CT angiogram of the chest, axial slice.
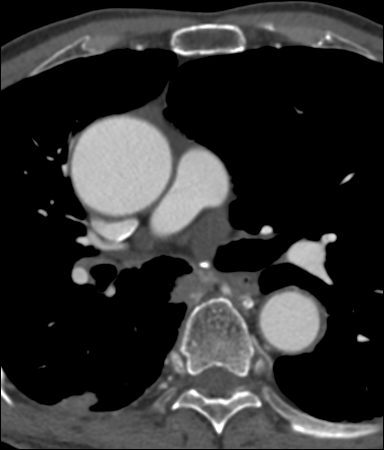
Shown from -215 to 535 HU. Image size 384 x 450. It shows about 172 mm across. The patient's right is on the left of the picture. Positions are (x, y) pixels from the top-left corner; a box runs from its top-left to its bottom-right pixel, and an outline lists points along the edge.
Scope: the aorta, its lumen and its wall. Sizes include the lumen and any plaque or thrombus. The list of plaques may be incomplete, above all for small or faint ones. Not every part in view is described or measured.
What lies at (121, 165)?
Patent lumen of the ascending aorta.
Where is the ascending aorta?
(72, 117)-(170, 215).
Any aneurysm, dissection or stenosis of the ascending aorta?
Mildly dilated; no dissection or stenosis.
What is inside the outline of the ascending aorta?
Patent lumen: about 350 HU.
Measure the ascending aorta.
Diameter about 44 mm.
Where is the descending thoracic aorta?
(260, 288)-(323, 350).
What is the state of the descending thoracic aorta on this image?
Single lumen, without aneurysm or stenosis.
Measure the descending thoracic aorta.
About 28 mm across.
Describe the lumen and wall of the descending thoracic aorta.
Patent lumen: about 330 HU.